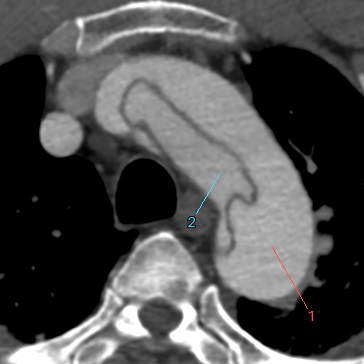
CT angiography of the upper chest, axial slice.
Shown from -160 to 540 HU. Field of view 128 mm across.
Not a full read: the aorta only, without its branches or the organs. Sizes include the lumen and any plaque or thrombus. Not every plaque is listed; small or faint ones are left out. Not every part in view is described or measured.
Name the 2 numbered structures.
1. False lumen of the aortic arch.
2. True lumen of the aortic arch.
Dissection of the aortic arch.